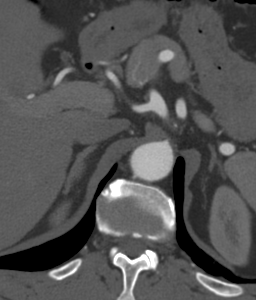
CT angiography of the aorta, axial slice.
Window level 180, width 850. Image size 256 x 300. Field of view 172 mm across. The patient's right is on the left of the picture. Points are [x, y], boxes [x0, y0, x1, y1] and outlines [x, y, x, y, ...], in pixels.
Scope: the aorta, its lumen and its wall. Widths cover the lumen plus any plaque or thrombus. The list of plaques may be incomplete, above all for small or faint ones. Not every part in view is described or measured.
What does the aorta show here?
Aorta outline [152, 142, 161, 142, 171, 149, 172, 163, 170, 169, 164, 176, 148, 180, 134, 174, 131, 158, 138, 147]: single lumen, without aneurysm or stenosis, about 27 mm across. Lumen: near 360 HU.